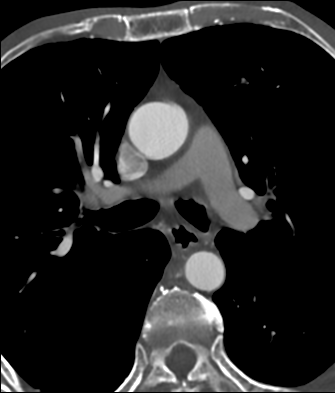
CT angiography of the chest, axial slice.
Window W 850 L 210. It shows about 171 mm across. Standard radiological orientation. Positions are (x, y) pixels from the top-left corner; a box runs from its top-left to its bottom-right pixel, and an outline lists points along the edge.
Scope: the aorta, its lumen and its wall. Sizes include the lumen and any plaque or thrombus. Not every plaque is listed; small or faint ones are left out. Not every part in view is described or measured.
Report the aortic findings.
Ascending aorta: (130, 101)-(186, 158)
- finding: single lumen, without aneurysm or stenosis
- size: 30 x 29 mm
- patent lumen: about 440 HU
Descending aorta: (186, 253)-(223, 289)
- finding: no aneurysm, dissection or stenosis
- size: 20 x 19 mm